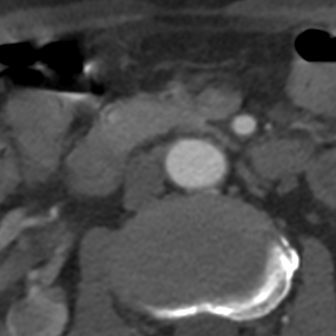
Transverse CT angiography image through the abdomen.
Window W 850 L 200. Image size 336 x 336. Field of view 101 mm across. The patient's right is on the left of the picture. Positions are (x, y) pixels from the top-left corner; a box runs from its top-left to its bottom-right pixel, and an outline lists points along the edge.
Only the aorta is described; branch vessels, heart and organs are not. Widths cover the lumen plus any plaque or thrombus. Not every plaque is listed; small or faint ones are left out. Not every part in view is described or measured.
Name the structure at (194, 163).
Lumen of the abdominal aorta.
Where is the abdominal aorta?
(166, 139)-(223, 187).
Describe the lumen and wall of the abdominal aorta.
Lumen: near 330 HU.
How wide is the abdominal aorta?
18 x 15 mm.
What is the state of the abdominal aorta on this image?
Single lumen, without aneurysm or stenosis.